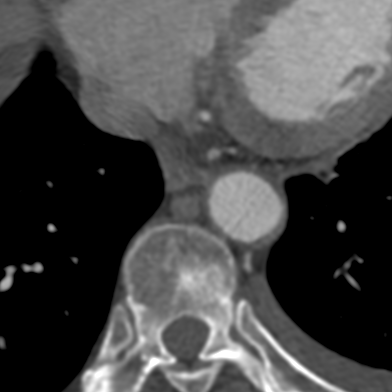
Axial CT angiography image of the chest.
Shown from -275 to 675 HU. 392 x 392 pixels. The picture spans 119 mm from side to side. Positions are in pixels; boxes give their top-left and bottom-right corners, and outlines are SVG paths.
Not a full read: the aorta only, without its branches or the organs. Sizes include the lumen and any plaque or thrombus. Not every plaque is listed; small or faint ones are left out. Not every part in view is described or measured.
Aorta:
Descending thoracic aorta x1=209 y1=173 x2=281 y2=241: no aneurysm, dissection or stenosis, measuring 23 by 20 mm. Lumen: about 330 HU.
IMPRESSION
No aneurysm, dissection or stenosis here.